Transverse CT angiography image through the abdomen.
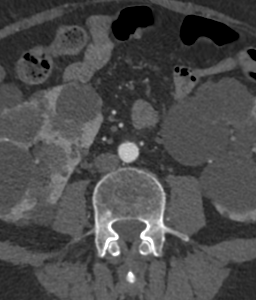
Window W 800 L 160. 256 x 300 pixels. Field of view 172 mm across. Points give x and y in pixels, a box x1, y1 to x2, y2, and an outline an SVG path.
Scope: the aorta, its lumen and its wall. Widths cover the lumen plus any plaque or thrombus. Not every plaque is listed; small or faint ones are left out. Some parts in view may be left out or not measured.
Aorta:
Abdominal aorta x1=119 y1=143 x2=138 y2=161: no aneurysm, dissection or stenosis, 14 x 13 mm.
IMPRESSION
No aneurysm, dissection or stenosis here.